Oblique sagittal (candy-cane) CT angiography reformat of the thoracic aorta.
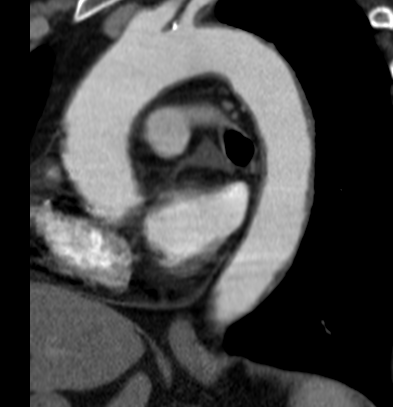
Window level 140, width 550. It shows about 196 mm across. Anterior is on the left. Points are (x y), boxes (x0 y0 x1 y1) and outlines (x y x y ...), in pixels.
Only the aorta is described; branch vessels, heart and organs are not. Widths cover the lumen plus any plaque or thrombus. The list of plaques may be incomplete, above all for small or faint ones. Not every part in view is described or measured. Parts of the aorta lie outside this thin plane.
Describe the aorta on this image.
Aorta from the ascending part to the descending thoracic part (62 22 313 321): wider than usual in the descending part, greatest width here about 32 mm. Non-calcified plaque or thrombus: (262 162); (278 275); (304 102). Wall calcification: (175 26).